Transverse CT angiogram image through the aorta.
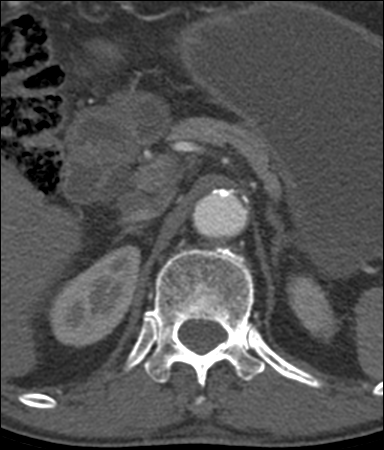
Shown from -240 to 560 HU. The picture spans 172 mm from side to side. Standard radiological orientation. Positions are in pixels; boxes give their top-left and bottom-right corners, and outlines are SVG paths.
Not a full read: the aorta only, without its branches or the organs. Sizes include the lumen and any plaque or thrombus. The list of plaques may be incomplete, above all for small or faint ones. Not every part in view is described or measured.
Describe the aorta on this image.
Aorta x1=194 y1=183 x2=251 y2=240: mild dilatation, diameter about 26 mm. Patent lumen: (x=218, y=217), near 290 HU. Non-calcified plaque or thrombus: (x=220, y=237), on the posterior side. Wall calcification: (x=222, y=192), on the anterior side.